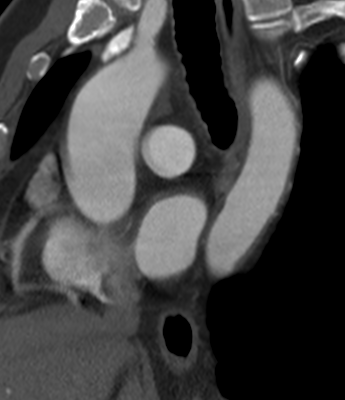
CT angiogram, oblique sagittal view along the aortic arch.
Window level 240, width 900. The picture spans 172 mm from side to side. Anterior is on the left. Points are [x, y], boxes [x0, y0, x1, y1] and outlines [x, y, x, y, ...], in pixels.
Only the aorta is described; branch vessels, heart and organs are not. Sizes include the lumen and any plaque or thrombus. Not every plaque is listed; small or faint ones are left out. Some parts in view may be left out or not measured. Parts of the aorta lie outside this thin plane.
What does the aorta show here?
Aorta from the ascending part to the arch outline [141, 23, 159, 23, 152, 36, 151, 47, 160, 65, 162, 78, 140, 127, 136, 131, 137, 134, 131, 141, 133, 187, 94, 187, 89, 184, 71, 184, 75, 179, 75, 173, 69, 154, 69, 131, 77, 95, 100, 70, 123, 59, 136, 46, 139, 38, 138, 26]: single lumen, without aneurysm or stenosis, greatest width here about 34 mm.
Descending aorta outline [265, 82, 278, 89, 292, 113, 294, 129, 292, 149, 282, 190, 273, 209, 253, 235, 254, 242, 250, 242, 235, 258, 237, 264, 226, 269, 212, 264, 210, 236, 226, 206, 228, 196, 237, 184, 249, 159, 255, 121, 253, 93, 261, 83]: no aneurysm, dissection or stenosis, only partly in this plane.